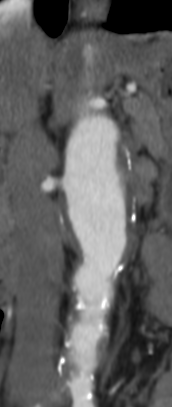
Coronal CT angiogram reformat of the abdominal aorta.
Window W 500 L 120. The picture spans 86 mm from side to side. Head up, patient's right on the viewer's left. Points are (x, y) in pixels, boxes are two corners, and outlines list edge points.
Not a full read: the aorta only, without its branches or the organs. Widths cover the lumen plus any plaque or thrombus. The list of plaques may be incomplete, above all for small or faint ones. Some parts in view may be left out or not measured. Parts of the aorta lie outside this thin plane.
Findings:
Abdominal aorta (59, 114)-(137, 283): aneurysmal dilatation, up to about 37 mm wide on this picture. Patent lumen: outline (86, 114) (106, 117) (113, 122) (117, 132) (114, 145) (114, 165) (119, 174) (119, 185) (122, 189) (125, 207) (125, 245) (118, 260) (120, 266) (111, 274) (89, 266) (84, 260) (84, 252) (68, 213) (67, 192) (62, 184) (66, 172) (68, 142) (79, 119). Non-calcified plaque or thrombus: outline (60, 195) (66, 198) (67, 213) (83, 252) (82, 261) (79, 261) (71, 248) (70, 238) (66, 231) (68, 227) (64, 225) (63, 212) (60, 208); outline (117, 142) (125, 143) (122, 153) (127, 162) (129, 178) (134, 184) (134, 199) (132, 200) (134, 218) (130, 222) (134, 234) (133, 243) (130, 245) (133, 248) (126, 257) (127, 260) (122, 263) (119, 260) (126, 245) (126, 207) (123, 189) (120, 185) (120, 174) (115, 165).
Abdominal aorta (54, 264)-(117, 383): single lumen, without dissection or stenosis; this cut does not show the true width, only partly in this plane. Patent lumen: outline (86, 266) (109, 275) (111, 296) (109, 308) (103, 315) (105, 328) (95, 345) (92, 381) (73, 383) (71, 374) (76, 374) (78, 368) (72, 360) (74, 350) (70, 339) (75, 324) (81, 319) (78, 309) (82, 305) (74, 287) (75, 274) (79, 267), about 250 HU. Non-calcified plaque or thrombus: outline (71, 348) (73, 350) (71, 360) (77, 372) (71, 371) (69, 378) (63, 378) (63, 364) (66, 362) (63, 354); outline (74, 309) (79, 312) (80, 319) (71, 326) (70, 319) (74, 315) (72, 313); outline (107, 333) (109, 335) (104, 342) (106, 351) (102, 362) (97, 363) (96, 345) (102, 334).
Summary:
Aneurysm of the abdominal aorta. Non-calcified plaque or thrombus.